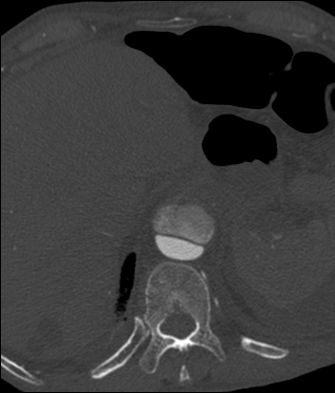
Axial CT angiography image of the aorta.
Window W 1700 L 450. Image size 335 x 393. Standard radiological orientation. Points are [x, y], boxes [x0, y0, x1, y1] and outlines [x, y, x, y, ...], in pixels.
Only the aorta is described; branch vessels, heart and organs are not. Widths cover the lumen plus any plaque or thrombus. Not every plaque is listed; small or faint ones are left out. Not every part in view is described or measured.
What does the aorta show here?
Aorta outline [169, 199, 196, 200, 204, 204, 213, 214, 215, 221, 214, 241, 193, 260, 177, 260, 168, 257, 160, 251, 155, 242, 155, 230, 152, 227, 151, 217, 156, 207]: dissected, with a true and a false lumen. True lumen: [177, 249], on the posterior side. False lumen: [192, 223], about 260 HU. Non-calcified plaque or thrombus: outline [169, 199, 191, 199, 201, 202, 213, 214, 215, 227, 212, 225, 211, 218, 198, 206, 181, 207, 177, 210, 175, 208, 176, 205, 173, 207, 168, 205, 160, 210, 156, 219, 152, 220, 155, 224, 153, 228, 151, 223, 153, 211, 159, 204], on the anterior side; outline [214, 233, 214, 241, 209, 247, 204, 249, 202, 244, 206, 244], on the left posterior side.